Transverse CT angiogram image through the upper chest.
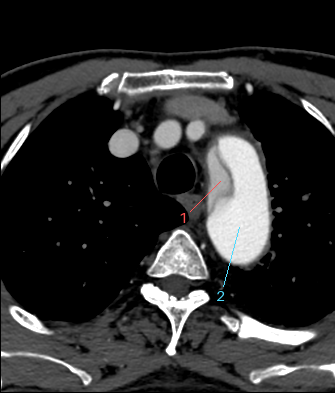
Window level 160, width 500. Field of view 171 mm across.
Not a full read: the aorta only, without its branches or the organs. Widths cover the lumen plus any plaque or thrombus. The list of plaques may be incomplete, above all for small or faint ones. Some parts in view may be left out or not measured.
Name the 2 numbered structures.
1. True lumen of the aortic arch.
2. False lumen of the aortic arch.
Dissection of the aortic arch.